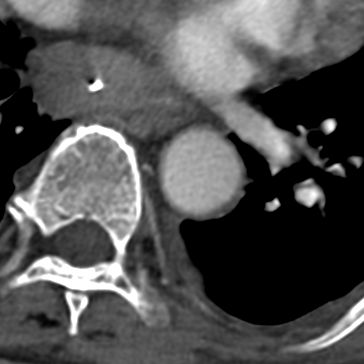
Axial CT angiography image of the chest.
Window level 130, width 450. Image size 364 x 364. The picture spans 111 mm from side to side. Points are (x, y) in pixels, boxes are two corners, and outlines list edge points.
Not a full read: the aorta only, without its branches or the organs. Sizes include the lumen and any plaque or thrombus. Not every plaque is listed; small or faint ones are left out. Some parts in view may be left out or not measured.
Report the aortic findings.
Descending thoracic aorta (161, 129)-(239, 212): not aneurysmal, dissected or narrowed, 26 x 24 mm. Contrast-filled lumen: about 200 HU.